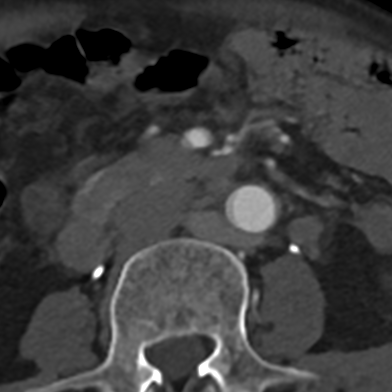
CT angiogram of the abdomen, axial slice.
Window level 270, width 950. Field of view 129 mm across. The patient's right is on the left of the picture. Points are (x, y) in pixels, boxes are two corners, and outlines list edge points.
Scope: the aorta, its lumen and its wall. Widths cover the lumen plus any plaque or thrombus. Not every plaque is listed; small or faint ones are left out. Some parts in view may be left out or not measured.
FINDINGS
Abdominal aorta outline (245, 185) (263, 187) (272, 196) (274, 221) (261, 231) (237, 227) (226, 214) (228, 198): single lumen, without aneurysm or stenosis, about 16 mm across. Patent lumen: near 420 HU.
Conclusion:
No aneurysm, dissection or stenosis here.